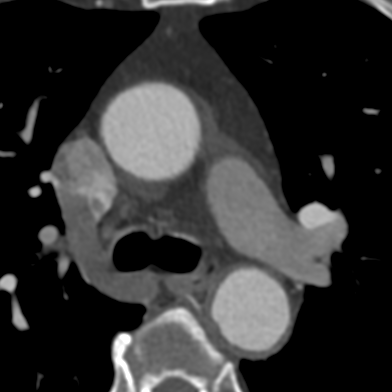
CT angiography of the chest, axial slice.
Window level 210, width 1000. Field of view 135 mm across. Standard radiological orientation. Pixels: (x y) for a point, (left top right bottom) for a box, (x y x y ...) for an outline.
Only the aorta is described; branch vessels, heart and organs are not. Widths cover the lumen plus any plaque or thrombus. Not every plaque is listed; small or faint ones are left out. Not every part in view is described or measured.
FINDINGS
Ascending aorta (102 83 199 179): no aneurysm, dissection or stenosis, measuring 34 by 33 mm.
Descending aorta (211 267 288 350): no aneurysm, dissection or stenosis, 29 x 26 mm.
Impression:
No aneurysm, dissection or stenosis here.